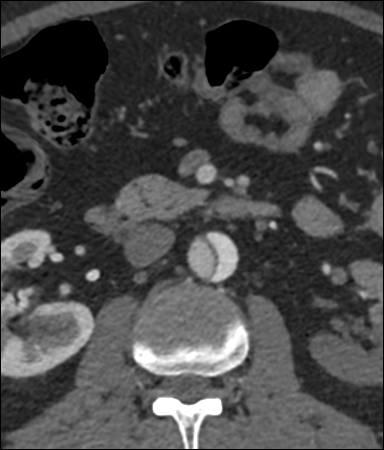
CT angiography of the abdomen, axial slice.
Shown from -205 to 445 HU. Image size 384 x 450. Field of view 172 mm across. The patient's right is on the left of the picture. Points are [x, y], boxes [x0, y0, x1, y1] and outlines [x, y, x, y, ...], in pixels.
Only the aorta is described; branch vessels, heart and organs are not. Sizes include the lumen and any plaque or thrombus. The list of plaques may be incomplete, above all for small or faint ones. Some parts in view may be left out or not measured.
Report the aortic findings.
Abdominal aorta outline [207, 233, 220, 233, 226, 236, 236, 249, 233, 270, 218, 281, 200, 275, 189, 260, 192, 245]: dissection, measuring 22 by 21 mm. True lumen: outline [197, 240, 210, 250, 212, 269, 209, 275, 200, 275, 189, 260, 189, 252, 196, 248, 194, 243], along the right wall, near 200 HU. False lumen: [226, 251], on the left side, about 290 HU. Non-calcified plaque or thrombus: [204, 239], on the right anterior side, near 80 HU.